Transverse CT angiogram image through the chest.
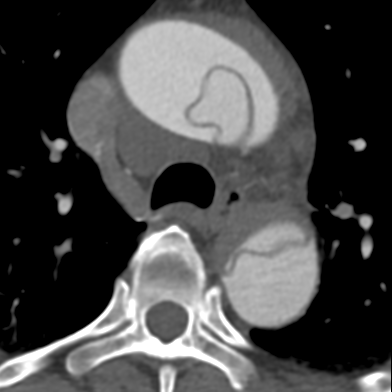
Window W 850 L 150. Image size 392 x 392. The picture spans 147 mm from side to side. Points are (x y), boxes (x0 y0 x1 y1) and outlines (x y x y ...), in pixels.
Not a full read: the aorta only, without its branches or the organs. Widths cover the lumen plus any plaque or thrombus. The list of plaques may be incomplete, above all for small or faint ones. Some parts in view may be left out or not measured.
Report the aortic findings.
Ascending aorta outline (164 20 184 20 213 29 244 48 263 69 277 95 277 120 262 142 240 147 186 137 163 128 133 106 119 79 121 52 134 32 144 25): dissected, with a true and a false lumen, short axis about 41 mm (oblique cut). True lumen: (219 96), on the left posterior side, about 340 HU. False lumen: (158 65), on the right anterior side, about 370 HU.
Descending thoracic aorta outline (271 223 292 223 314 243 316 283 309 300 296 315 276 326 261 326 251 324 237 313 224 286 223 273 235 250 249 236): dissection, 40 x 34 mm. True lumen: (269 239), on the anterior side. False lumen: outline (310 242 314 243 316 252 316 283 305 306 289 320 276 326 251 324 243 319 233 307 224 286 223 277 228 274 227 270 233 266 259 264 282 248 296 250), along the posterior wall, near 300 HU.
Stanford type A dissection, since it involves the ascending aorta.